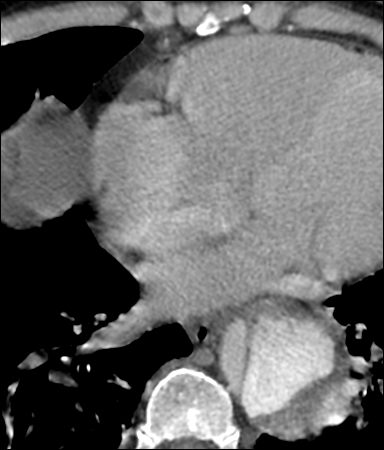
CT angiogram of the chest, axial slice.
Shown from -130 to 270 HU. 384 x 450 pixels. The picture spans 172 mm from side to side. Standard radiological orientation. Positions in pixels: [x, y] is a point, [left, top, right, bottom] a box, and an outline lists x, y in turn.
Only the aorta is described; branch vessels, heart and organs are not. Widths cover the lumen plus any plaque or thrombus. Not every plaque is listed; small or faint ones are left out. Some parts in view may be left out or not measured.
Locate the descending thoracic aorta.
[221, 302, 344, 425].
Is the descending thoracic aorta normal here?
Aneurysm with dissection.
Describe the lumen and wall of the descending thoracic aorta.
True lumen: outline [236, 320, 243, 321, 246, 327, 245, 338, 249, 339, 249, 345, 245, 347, 243, 379, 236, 392, 233, 392, 222, 369, 221, 351, 225, 333], on the right side, near 140 HU. False lumen: [287, 355], near 200 HU.
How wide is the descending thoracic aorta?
Diameter about 53 mm.